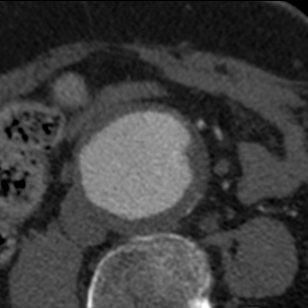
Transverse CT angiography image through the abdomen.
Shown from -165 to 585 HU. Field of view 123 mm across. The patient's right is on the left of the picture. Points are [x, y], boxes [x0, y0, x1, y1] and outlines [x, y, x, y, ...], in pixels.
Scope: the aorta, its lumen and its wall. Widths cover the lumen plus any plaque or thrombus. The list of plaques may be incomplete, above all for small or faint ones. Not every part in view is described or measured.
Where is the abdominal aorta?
[72, 104, 206, 227].
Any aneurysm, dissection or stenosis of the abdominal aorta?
Aneurysm.
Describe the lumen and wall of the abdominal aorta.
Lumen: outline [136, 111, 168, 112, 184, 123, 190, 141, 184, 155, 192, 179, 174, 205, 157, 214, 128, 219, 89, 200, 81, 184, 83, 177, 79, 168, 79, 155, 96, 133, 119, 117]. Non-calcified plaque or thrombus: [197, 156], around most of the circumference, about 40 HU.
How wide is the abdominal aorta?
Diameter about 52 mm.